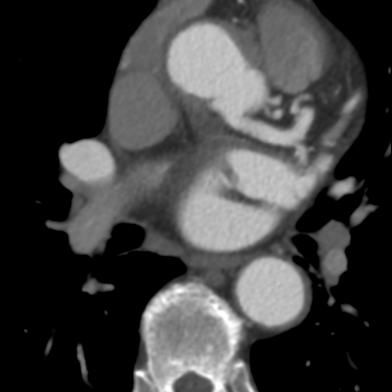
Axial CT angiography image of the chest.
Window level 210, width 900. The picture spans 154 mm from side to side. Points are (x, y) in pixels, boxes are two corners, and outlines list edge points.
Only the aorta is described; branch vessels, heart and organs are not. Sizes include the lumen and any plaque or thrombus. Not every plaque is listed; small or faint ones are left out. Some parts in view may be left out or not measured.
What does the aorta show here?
Ascending aorta outline (201, 20) (226, 21) (248, 32) (258, 42) (263, 54) (265, 104) (244, 116) (230, 116) (212, 133) (201, 133) (191, 126) (186, 106) (172, 87) (167, 72) (168, 45) (174, 35): wider than usual, measuring 44 by 39 mm. Lumen: outline (197, 21) (218, 23) (225, 32) (236, 34) (241, 54) (263, 75) (266, 88) (266, 102) (263, 106) (244, 116) (220, 116) (203, 99) (200, 101) (198, 97) (183, 94) (174, 87) (167, 72) (168, 45) (177, 32) (186, 30). Non-calcified plaque or thrombus: (203, 119), on the posterior side; (250, 47), along the left anterior wall.
Descending aorta outline (263, 257) (290, 260) (302, 269) (309, 281) (311, 298) (306, 312) (286, 328) (259, 326) (247, 317) (238, 301) (237, 283) (242, 272) (254, 260): single lumen, without aneurysm or stenosis, diameter about 29 mm. Non-calcified plaque or thrombus: outline (295, 265) (302, 269) (309, 281) (309, 305) (294, 324) (274, 329) (275, 325) (292, 320) (303, 307) (303, 283), on the left side, near 70 HU.